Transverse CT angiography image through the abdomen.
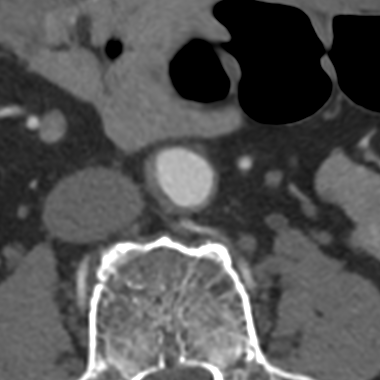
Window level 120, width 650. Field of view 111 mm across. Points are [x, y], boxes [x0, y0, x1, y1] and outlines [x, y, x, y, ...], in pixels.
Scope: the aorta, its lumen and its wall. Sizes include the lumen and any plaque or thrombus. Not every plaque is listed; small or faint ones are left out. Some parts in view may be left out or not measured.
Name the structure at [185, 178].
Contrast-filled lumen of the abdominal aorta.
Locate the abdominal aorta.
Outline [159, 148, 193, 153, 212, 172, 210, 190, 196, 216, 170, 212, 148, 188, 146, 165].
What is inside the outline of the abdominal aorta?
Contrast-filled lumen: outline [175, 148, 197, 155, 212, 172, 210, 190, 195, 205, 175, 203, 158, 179, 158, 155]. Non-calcified wall material: outline [153, 156, 157, 157, 161, 188, 179, 206, 200, 206, 196, 216, 170, 212, 151, 193, 146, 184, 146, 165], on the right posterior side, near 60 HU.
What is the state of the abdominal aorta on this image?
Single lumen, without aneurysm or stenosis.
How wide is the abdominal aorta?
21 x 18 mm.